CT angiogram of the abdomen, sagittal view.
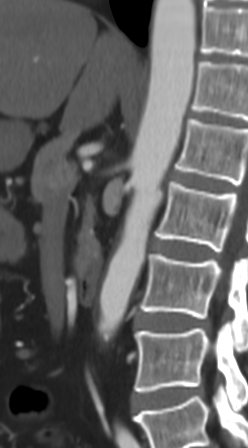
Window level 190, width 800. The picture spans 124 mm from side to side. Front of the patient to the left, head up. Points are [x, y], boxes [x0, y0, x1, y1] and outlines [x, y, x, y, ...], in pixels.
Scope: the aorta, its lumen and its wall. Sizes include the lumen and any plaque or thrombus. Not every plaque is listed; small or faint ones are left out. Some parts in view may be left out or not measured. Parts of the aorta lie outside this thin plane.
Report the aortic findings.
Aorta from the descending thoracic part to the abdominal part outline [158, 0, 191, 0, 193, 5, 191, 95, 181, 119, 176, 145, 158, 184, 161, 197, 149, 224, 143, 272, 122, 317, 117, 339, 111, 346, 97, 346, 91, 312, 107, 255, 115, 240, 114, 234, 135, 195, 135, 190, 129, 186, 132, 175, 129, 160, 149, 93]: no aneurysm, dissection or stenosis, up to about 22 mm wide on this picture. Non-calcified wall material: outline [97, 292, 100, 293, 102, 319, 99, 329, 102, 332, 102, 339, 109, 340, 110, 332, 119, 321, 122, 322, 118, 337, 111, 346, 98, 346, 93, 332, 95, 327, 91, 312, 94, 309]; outline [123, 216, 126, 217, 126, 220, 122, 240, 112, 257, 109, 258, 107, 255].